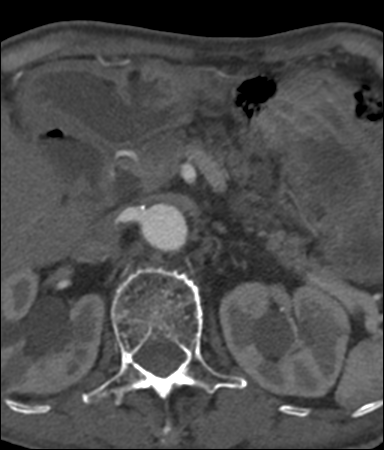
CT angiography of the abdomen, axial slice.
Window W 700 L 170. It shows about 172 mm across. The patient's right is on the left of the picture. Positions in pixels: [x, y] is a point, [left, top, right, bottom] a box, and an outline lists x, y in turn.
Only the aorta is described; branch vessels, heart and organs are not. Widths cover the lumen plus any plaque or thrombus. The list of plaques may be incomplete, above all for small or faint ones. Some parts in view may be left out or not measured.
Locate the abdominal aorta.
[143, 206, 185, 248].
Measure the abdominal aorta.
About 20 mm across.
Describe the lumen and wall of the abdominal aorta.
Contrast-filled lumen: about 270 HU.
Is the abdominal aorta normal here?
Not aneurysmal, dissected or narrowed.